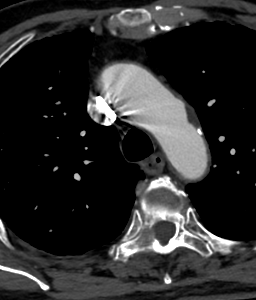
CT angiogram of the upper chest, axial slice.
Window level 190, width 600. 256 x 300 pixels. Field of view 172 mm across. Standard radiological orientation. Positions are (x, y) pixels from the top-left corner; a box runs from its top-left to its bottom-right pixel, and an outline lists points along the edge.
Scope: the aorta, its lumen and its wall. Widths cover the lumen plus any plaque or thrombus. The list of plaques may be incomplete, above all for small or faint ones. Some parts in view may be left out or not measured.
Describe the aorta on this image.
[{"segment": "aortic arch", "location": "outline (118, 62) (132, 62) (144, 66) (169, 84) (192, 108) (200, 121) (206, 147) (210, 155) (209, 170) (202, 178) (196, 181) (184, 181) (178, 178) (171, 170) (154, 136) (145, 128) (136, 126) (122, 117) (101, 96) (98, 90) (99, 75) (107, 66)", "finding": "mildly dilated", "size": "cut lengthwise, about 36 mm wide", "non-calcified wall material": "(129, 117); (178, 174); outline (153, 74) (169, 84) (192, 108) (200, 121) (200, 124) (196, 128) (188, 122) (183, 103) (155, 78)", "calcified plaque": "(199, 131)"}]